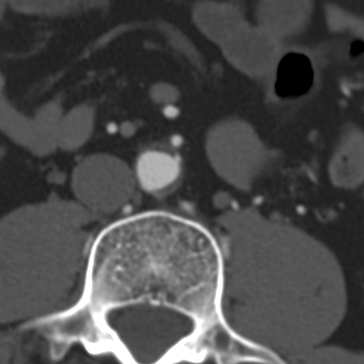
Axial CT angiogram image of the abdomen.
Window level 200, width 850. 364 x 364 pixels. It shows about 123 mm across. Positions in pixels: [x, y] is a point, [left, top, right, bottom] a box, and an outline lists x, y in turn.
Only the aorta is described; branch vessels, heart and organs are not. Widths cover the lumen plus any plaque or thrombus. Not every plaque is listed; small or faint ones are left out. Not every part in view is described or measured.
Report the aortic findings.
[{"segment": "abdominal aorta", "location": "[136, 142, 185, 191]", "finding": "single lumen, without aneurysm or stenosis", "size": "18 x 17 mm", "patent lumen": "outline [145, 152, 162, 152, 177, 158, 177, 175, 163, 187, 146, 189, 140, 183, 136, 169, 140, 155], about 360 HU", "non-calcified wall material": "outline [151, 142, 170, 142, 183, 157, 146, 150, 145, 146], on the anterior side; outline [180, 162, 185, 163, 183, 181, 175, 189, 165, 191, 164, 187, 178, 175], along the left posterior wall"}]